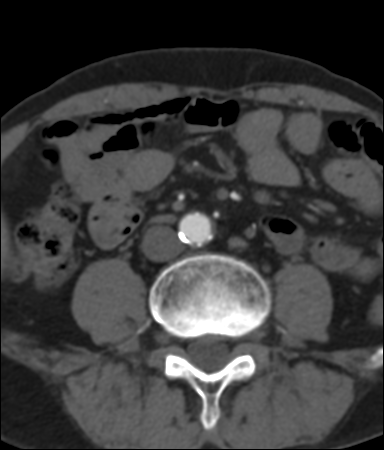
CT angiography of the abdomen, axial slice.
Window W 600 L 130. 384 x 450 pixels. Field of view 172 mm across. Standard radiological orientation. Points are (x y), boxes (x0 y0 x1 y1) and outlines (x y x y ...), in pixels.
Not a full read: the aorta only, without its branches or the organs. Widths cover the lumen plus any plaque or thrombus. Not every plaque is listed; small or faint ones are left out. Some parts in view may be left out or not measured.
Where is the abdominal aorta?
Outline (191 210 205 212 212 219 215 239 204 248 186 246 179 239 177 221 184 212).
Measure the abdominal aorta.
Diameter about 18 mm.
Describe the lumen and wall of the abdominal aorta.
Lumen: near 280 HU.
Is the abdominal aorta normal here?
No aneurysm, dissection or stenosis.